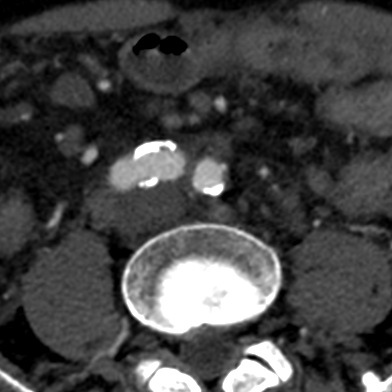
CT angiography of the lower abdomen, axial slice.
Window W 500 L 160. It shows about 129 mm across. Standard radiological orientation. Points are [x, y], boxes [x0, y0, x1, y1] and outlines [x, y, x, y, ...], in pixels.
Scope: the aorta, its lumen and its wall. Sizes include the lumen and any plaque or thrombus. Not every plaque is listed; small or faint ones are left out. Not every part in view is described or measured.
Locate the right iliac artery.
[172, 165].
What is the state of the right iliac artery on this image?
No dissection or stenosis seen.
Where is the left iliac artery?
[210, 178].
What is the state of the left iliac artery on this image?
No dissection or stenosis seen.